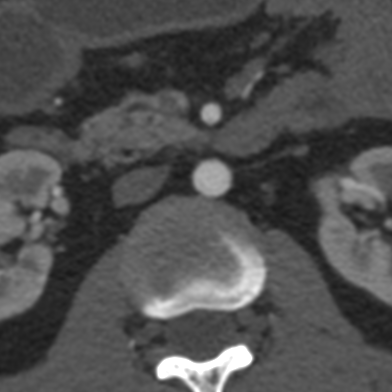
CT angiogram of the abdomen, axial slice.
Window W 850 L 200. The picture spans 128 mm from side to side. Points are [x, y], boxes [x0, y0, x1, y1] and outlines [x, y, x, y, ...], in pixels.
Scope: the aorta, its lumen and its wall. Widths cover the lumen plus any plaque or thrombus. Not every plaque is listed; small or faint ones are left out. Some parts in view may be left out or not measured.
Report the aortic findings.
Abdominal aorta [194, 162, 228, 195]: normal, diameter about 12 mm. Contrast-filled lumen: near 330 HU.